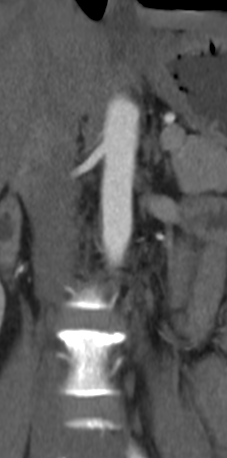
Coronal CT angiogram reformat of the abdominal aorta.
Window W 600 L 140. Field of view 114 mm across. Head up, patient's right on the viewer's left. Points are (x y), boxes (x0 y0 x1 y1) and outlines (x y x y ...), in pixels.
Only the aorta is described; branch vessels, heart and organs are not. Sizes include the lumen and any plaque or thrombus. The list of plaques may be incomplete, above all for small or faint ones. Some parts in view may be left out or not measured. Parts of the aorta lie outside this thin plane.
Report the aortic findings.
Abdominal aorta (98 100 138 274): not aneurysmal, dissected or narrowed, greatest width here about 18 mm. Non-calcified plaque or thrombus: (100 227); outline (102 250 107 255 109 263 116 266 117 271 114 274 109 273 108 265 101 253); outline (129 241 131 242 130 251 125 261 122 262 121 257).